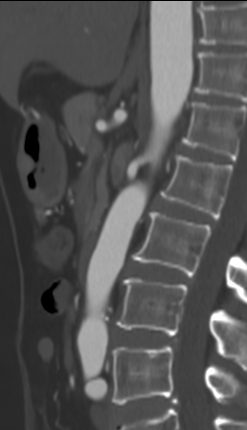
Sagittal CT angiography reformat of the abdominal aorta.
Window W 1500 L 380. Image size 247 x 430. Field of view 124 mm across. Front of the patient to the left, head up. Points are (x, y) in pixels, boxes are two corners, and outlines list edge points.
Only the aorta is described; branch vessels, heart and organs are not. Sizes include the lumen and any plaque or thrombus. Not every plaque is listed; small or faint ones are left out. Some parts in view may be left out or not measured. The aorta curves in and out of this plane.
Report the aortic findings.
Aorta from the diaphragm to the abdominal part (148, 1)-(194, 151): single lumen, without aneurysm or stenosis, up to about 22 mm wide on this picture.
Abdominal aorta outline (132, 183) (143, 183) (146, 186) (146, 203) (132, 231) (126, 261) (118, 272) (115, 284) (108, 295) (106, 305) (108, 309) (104, 310) (108, 320) (108, 342) (103, 366) (100, 371) (84, 371) (77, 346) (77, 335) (86, 317) (85, 285) (89, 260) (112, 203) (120, 190): not aneurysmal, dissected or narrowed, greatest width here about 16 mm.